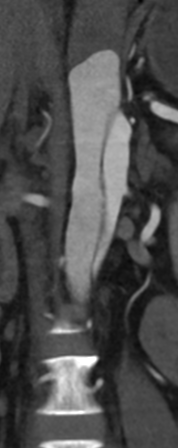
Coronal CT angiogram reformat of the abdominal aorta.
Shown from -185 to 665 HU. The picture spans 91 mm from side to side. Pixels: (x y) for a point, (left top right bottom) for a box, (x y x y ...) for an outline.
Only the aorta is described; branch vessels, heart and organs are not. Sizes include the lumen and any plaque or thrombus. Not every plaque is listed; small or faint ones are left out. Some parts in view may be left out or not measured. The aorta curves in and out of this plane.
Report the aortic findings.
Aorta from the descending thoracic part to the abdominal part: (66 0 129 300)
- finding: dissected, with a true and a false lumen
- size: greatest width here about 27 mm
- true lumen: outline (114 108 120 111 129 122 126 129 129 161 126 168 126 193 121 197 112 235 104 255 101 257 106 229 105 213 103 212 106 180 102 158 105 153 107 135 106 120 114 115), about 390 HU
- false lumen: outline (101 50 112 50 117 57 117 74 106 75 105 81 117 84 118 100 113 115 105 120 100 154 104 196 98 239 103 245 95 245 99 260 89 273 87 296 78 300 66 271 66 233 76 174 68 78 72 69), about 310 HU
- non-calcified plaque or thrombus: outline (79 0 127 0 128 7 125 13 127 17 123 21 125 36 122 38 121 49 101 49 72 68 67 55 72 47 70 38 73 34 73 23 77 17 76 5 81 3), near 50 HU